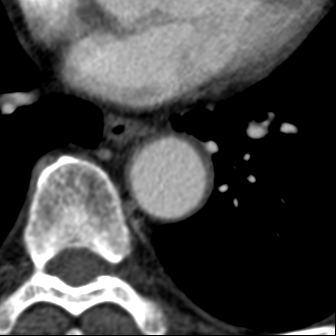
Transverse CT angiogram image through the chest.
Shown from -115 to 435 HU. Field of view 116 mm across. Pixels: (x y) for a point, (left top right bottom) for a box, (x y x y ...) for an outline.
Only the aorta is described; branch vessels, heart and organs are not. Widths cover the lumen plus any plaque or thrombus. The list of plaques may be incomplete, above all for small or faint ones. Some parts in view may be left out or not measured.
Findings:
Descending aorta (132 140 205 216): single lumen, without aneurysm or stenosis, diameter about 26 mm.
Impression:
No aneurysm, dissection or stenosis here.